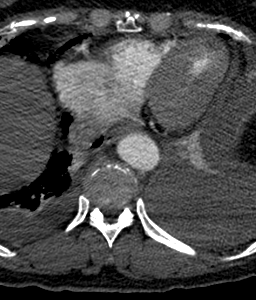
Axial CT angiography image of the chest.
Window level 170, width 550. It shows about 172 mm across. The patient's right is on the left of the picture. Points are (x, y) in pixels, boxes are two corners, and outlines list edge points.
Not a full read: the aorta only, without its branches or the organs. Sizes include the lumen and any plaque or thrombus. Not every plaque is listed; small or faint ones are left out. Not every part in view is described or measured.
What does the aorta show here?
Descending aorta: (118, 133)-(158, 170)
- finding: not aneurysmal, dissected or narrowed
- size: about 22 mm wide, cut at a slant
- patent lumen: about 280 HU